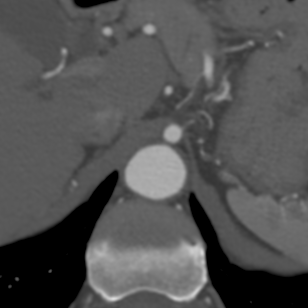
CT angiography of the aorta, axial slice.
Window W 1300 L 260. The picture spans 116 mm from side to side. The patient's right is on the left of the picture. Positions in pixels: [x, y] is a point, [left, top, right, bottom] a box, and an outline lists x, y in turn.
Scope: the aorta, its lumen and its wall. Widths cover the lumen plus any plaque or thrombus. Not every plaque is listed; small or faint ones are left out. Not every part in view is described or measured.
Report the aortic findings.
[{"segment": "aorta", "location": "[123, 139, 186, 199]", "finding": "single lumen, without aneurysm or stenosis", "size": "measuring 24 by 23 mm"}]